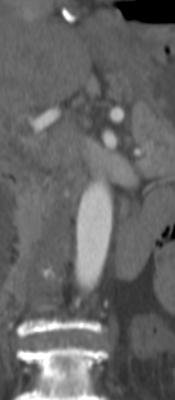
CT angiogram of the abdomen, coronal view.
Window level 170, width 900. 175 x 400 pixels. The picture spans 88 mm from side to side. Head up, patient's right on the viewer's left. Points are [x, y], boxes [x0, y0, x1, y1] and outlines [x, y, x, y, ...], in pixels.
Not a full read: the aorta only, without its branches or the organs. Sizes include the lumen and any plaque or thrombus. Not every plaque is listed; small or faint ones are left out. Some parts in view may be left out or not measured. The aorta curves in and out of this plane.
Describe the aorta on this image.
[{"segment": "abdominal aorta", "location": "[77, 179, 111, 285]", "finding": "no aneurysm, dissection or stenosis", "size": "up to about 16 mm wide on this picture"}]